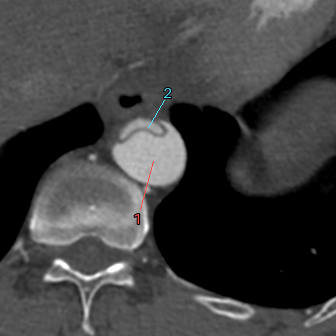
Axial CT angiogram image of the aorta.
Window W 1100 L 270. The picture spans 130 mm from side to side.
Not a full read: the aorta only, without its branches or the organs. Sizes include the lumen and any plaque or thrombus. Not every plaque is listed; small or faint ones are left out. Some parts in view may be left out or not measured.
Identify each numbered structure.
1. False lumen of the aorta.
2. True lumen of the aorta.
Dissection of the aorta.